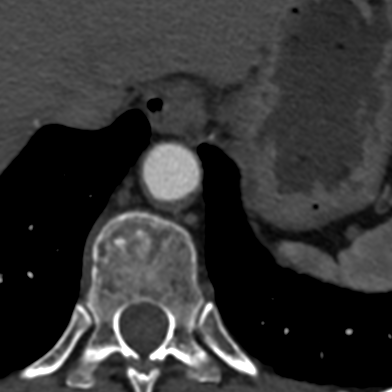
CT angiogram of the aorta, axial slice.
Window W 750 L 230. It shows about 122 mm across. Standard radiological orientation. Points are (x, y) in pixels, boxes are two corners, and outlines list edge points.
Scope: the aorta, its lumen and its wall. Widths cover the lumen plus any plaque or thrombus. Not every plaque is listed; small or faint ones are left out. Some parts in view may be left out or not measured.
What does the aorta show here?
Aorta outline (159, 147) (179, 147) (194, 160) (197, 190) (188, 204) (159, 206) (146, 193) (146, 164): not aneurysmal, dissected or narrowed, measuring 20 by 17 mm. Lumen: outline (159, 147) (183, 149) (197, 167) (197, 182) (176, 198) (155, 195) (146, 182) (148, 158). Non-calcified wall material: outline (191, 189) (192, 200) (183, 206) (159, 206) (150, 199) (153, 194) (162, 199) (176, 199), along the posterior wall, about 80 HU.